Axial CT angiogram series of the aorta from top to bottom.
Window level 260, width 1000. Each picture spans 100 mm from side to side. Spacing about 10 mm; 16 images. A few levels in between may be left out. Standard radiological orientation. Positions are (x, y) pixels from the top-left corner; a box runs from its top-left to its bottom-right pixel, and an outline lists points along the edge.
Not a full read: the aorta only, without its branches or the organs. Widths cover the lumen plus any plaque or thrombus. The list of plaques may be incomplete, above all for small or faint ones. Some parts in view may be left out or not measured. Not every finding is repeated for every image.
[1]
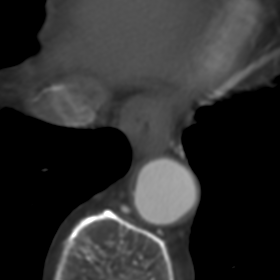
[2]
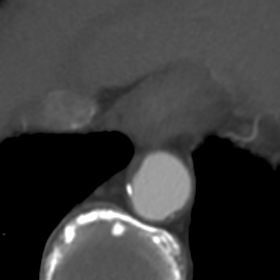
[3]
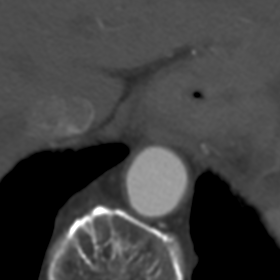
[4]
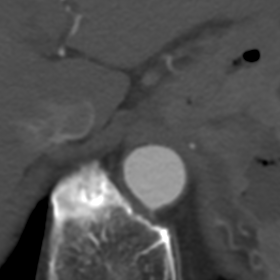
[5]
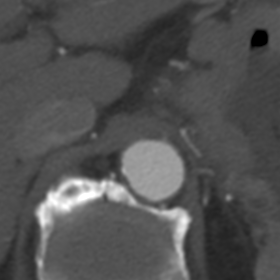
Image 3. Aorta (125, 147)-(190, 213): no aneurysm, dissection or stenosis, diameter about 24 mm. Lumen: (159, 188).
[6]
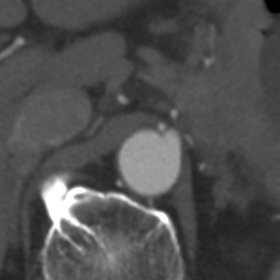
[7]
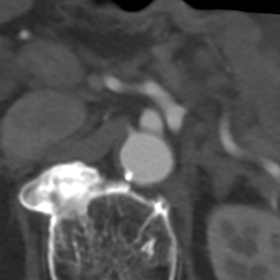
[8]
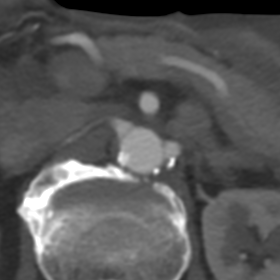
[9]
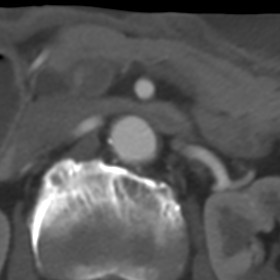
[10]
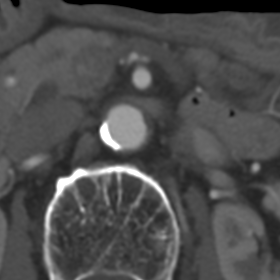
Image 6. Aorta (121, 133)-(178, 192): not aneurysmal, dissected or narrowed, 22 x 21 mm.
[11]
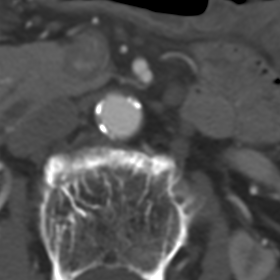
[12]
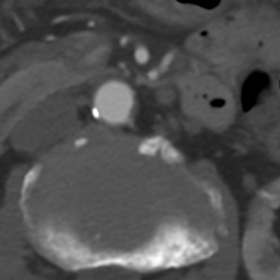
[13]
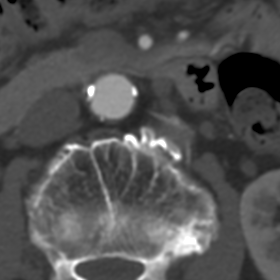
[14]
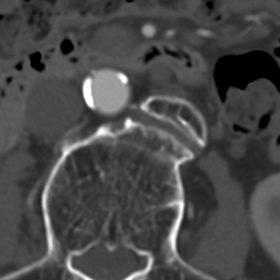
Image 12. Abdominal aorta (93, 85)-(130, 121): not aneurysmal, dissected or narrowed, 15 x 12 mm. Wall calcification: (95, 112), on the right posterior side.
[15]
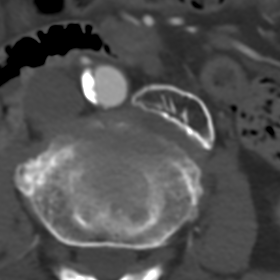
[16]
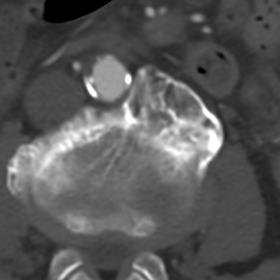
Image 16. Abdominal aorta (87, 60)-(131, 97): single lumen, without aneurysm or stenosis, measuring 16 by 13 mm. Lumen: (110, 78). Wall calcification: (92, 92), on the right posterior side; (128, 79), along the left wall.
Summary:
No aneurysm, dissection or stenosis on these images. Atherosclerosis, with calcified and non-calcified wall material.